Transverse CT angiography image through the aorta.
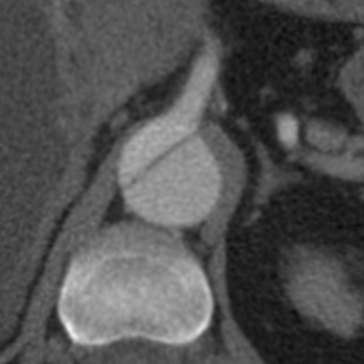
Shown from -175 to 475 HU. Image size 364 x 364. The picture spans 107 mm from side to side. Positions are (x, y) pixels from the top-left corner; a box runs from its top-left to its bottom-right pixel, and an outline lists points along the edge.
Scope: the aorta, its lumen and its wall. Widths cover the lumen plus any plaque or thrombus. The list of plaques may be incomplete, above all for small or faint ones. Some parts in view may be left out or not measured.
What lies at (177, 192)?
False lumen of the aorta.
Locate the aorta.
(120, 119)-(217, 223).
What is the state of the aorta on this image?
Dissection.
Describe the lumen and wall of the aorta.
True lumen: (153, 140), on the right anterior side. False lumen: outline (197, 138) (217, 168) (217, 195) (210, 209) (196, 221) (163, 223) (148, 219) (131, 207) (124, 191) (143, 181) (145, 172) (157, 167) (179, 147) (185, 153) (186, 142), along the left posterior wall, near 200 HU.
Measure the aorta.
Diameter about 30 mm.